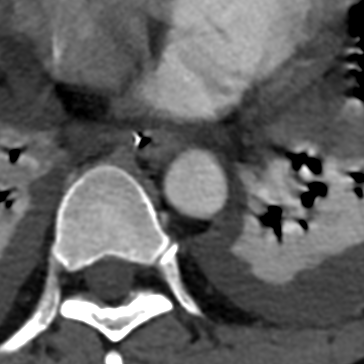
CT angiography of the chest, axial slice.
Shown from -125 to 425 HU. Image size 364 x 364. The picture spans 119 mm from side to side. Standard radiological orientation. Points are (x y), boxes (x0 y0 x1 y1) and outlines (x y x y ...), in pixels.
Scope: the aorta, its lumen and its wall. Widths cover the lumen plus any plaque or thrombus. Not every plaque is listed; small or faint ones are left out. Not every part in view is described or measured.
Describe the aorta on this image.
Descending thoracic aorta (166 152 226 216): normal, measuring 21 by 19 mm. Lumen: about 220 HU.